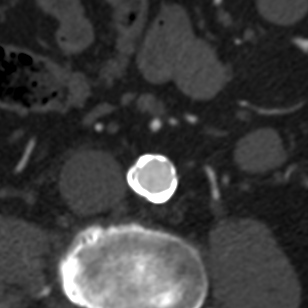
CT angiogram of the abdomen, axial slice.
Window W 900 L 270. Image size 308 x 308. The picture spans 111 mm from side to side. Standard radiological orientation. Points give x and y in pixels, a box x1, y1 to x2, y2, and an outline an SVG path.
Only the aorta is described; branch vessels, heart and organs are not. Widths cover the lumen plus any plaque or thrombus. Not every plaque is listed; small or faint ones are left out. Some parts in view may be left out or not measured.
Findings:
Abdominal aorta outline M142 154L165 156L176 167L178 184L165 203H151L127 184V169Z: stenosis, 19 x 17 mm. Lumen: outline M154 161L163 163L169 170V183L158 188H146L139 177L140 171L150 167Z, 30% of the cross-section, near 450 HU. Calcified plaque: (x=156, y=199), nearly circumferential.
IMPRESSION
Stenosis of the abdominal aorta. Aortic wall calcification.